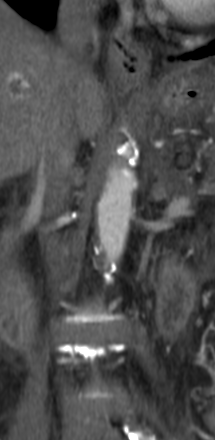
Coronal CT angiography reformat of the abdominal aorta.
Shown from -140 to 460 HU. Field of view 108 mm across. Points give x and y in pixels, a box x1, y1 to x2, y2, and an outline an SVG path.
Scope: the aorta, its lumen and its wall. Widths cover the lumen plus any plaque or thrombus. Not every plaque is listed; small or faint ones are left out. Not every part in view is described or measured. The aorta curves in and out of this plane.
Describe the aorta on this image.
Abdominal aorta outline M118 126H129L137 150L130 168L136 186L123 249L113 270L106 272L93 240L98 234L97 203L108 168L116 162L114 148L127 138Z: single lumen, without aneurysm or stenosis, up to about 18 mm wide on this picture. Contrast-filled lumen: outline M126 147H130L133 154L122 161L125 165L124 174L132 182L134 188L131 207L133 214L128 223L123 249L118 259L107 262L106 255L99 246L102 240L98 236L97 203L107 181L108 169L116 162V156L123 153Z. Non-calcified plaque or thrombus: (x=96, y=239); (x=101, y=257). Calcified plaque: (x=113, y=267); (x=131, y=161).